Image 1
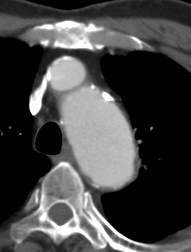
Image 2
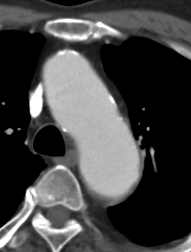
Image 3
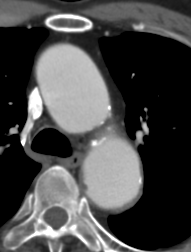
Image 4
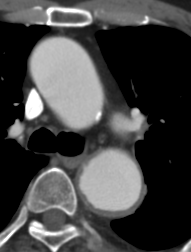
CT angiogram of the aorta, axial stack going downward.
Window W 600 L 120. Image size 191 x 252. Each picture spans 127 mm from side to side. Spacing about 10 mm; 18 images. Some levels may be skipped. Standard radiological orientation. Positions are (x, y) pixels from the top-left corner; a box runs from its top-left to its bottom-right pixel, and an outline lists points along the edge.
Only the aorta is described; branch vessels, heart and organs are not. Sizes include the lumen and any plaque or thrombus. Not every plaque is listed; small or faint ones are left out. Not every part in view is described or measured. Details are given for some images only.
Image 1. Aortic arch outline (63, 56) (73, 58) (82, 65) (84, 69) (82, 84) (106, 92) (114, 100) (114, 104) (127, 123) (134, 151) (133, 173) (128, 180) (117, 187) (95, 187) (93, 180) (82, 170) (69, 142) (65, 126) (61, 122) (62, 103) (67, 91) (56, 89) (46, 79) (47, 68): partly aneurysmal, seen along its length, about 40 mm in width. Wall calcification: (48, 76); (65, 58); (108, 97).
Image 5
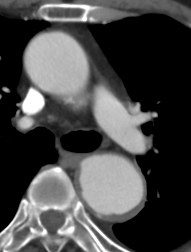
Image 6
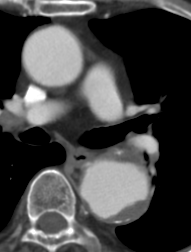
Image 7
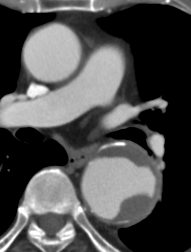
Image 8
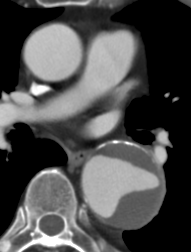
Image 8. Ascending aorta (25, 25)-(81, 80): borderline in width, below aneurysm size; no dissection or stenosis, about 37 mm across. Descending aorta (82, 140)-(164, 226): aneurysmal, 58 x 55 mm. Lumen: (106, 180), on the right side. Non-calcified plaque or thrombus: (135, 207), on the left posterior side. Wall calcification: (115, 141), on the anterior side.
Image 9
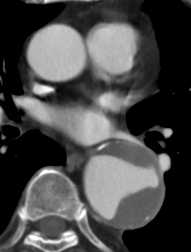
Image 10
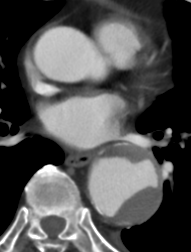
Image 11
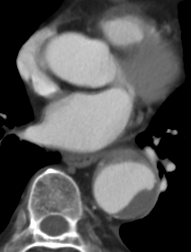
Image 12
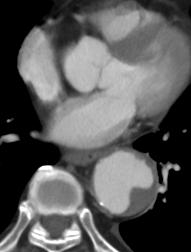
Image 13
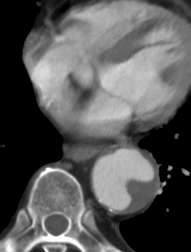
Image 12. Descending aorta (93, 150)-(156, 214): aneurysmal dilatation, diameter about 43 mm. Lumen: (116, 176). Non-calcified plaque or thrombus: (137, 156), on the left anterior side; (140, 198), along the left posterior wall. Wall calcification: (101, 203), on the right posterior side.
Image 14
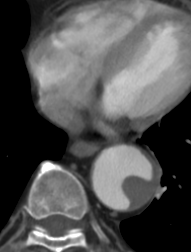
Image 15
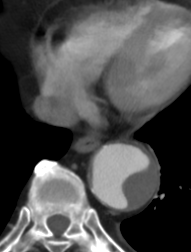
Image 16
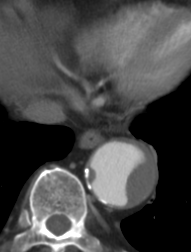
Image 16. Descending aorta (85, 137)-(156, 206): aneurysm, measuring 47 by 46 mm. Lumen: (114, 163). Non-calcified plaque or thrombus: (92, 175), on the right side; (141, 181), along the left wall. Wall calcification: (86, 171), along the right wall; (89, 186), along the right wall; (104, 201), on the right posterior side.
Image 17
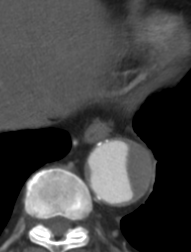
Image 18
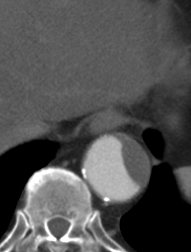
Image 18. Aorta (82, 136)-(148, 201): aneurysmal dilatation, measuring 44 by 43 mm. Lumen: (106, 170), on the right side. Non-calcified plaque or thrombus: (135, 161), on the left side. Wall calcification: (83, 171), along the right wall; (106, 199), along the posterior wall.
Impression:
Aneurysm of the aortic arch and descending aorta, seen from images 1 to 18, widest on image 8 (short axis about 55 mm). Mild dilatation of the ascending aorta, seen from images 3 to 5. Calcified plaque and non-calcified plaque or thrombus.